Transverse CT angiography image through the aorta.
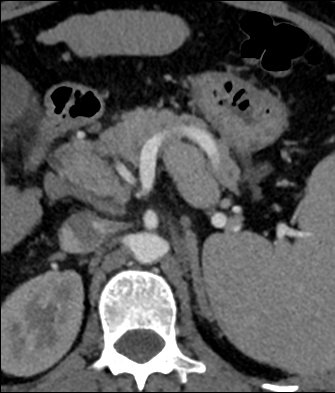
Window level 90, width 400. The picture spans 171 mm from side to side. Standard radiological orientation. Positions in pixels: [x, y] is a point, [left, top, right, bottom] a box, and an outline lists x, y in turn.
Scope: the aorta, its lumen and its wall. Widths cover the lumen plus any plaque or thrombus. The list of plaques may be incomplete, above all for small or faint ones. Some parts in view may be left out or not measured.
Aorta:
Aorta outline [139, 234, 153, 234, 160, 238, 164, 242, 163, 252, 151, 261, 139, 260, 134, 252, 134, 242]: not aneurysmal, dissected or narrowed, measuring 16 by 14 mm.
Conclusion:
No aneurysm, dissection or stenosis here.